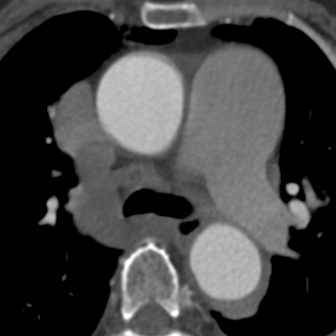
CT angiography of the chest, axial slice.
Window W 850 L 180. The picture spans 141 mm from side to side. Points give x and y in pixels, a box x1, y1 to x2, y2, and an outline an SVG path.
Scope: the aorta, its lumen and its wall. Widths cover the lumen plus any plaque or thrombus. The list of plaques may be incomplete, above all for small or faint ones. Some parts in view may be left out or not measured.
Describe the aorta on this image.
Ascending aorta: outline M133 53L162 56L182 79L180 122L170 143L159 152H138L122 146L103 128L98 119L97 93L103 75L119 59Z
- finding: mild dilatation
- size: 43 x 37 mm
Descending aorta: outline M214 223H226L242 231L268 262L269 277L263 294L254 304L237 312L216 307L200 287L191 269L192 246L197 236Z
- finding: no dissection or stenosis seen; the true width is hard to judge on this cut
- size: short axis about 30 mm (oblique cut)
- non-calcified plaque or thrombus: outline M263 256L268 262L269 277L263 294L254 304L237 312H228L210 301V298L226 302L239 300L252 292L261 278Z, along the left posterior wall